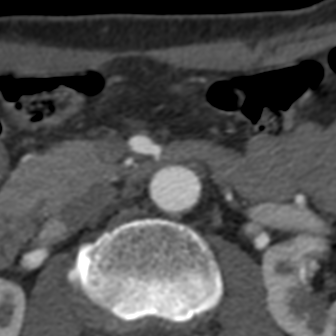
CT angiography of the abdomen, axial slice.
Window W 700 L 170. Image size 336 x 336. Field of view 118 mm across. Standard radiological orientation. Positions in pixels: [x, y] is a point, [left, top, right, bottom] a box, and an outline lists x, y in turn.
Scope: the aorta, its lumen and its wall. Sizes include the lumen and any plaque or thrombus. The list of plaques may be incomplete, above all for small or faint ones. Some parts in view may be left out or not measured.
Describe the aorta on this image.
[{"segment": "abdominal aorta", "location": "outline [167, 165, 187, 167, 198, 176, 200, 196, 188, 209, 165, 211, 149, 195, 153, 175]", "finding": "no aneurysm, dissection or stenosis", "size": "about 17 mm across"}]